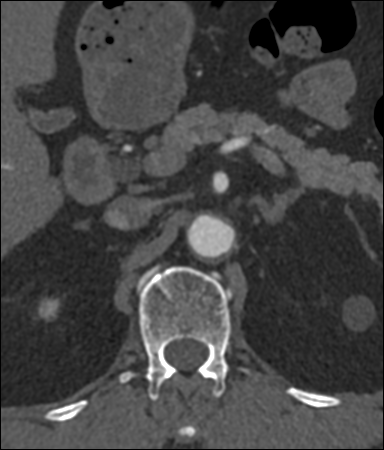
Axial CT angiogram image of the abdomen.
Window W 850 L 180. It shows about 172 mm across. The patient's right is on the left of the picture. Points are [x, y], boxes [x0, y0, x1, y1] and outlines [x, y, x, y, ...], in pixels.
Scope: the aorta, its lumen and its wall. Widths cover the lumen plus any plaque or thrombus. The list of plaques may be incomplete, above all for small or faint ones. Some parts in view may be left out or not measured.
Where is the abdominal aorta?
[188, 215, 236, 263].
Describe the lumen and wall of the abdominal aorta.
Contrast-filled lumen: outline [201, 215, 219, 219, 233, 230, 233, 240, 227, 251, 211, 256, 202, 255, 194, 250, 189, 242, 188, 231, 194, 220], about 340 HU. Non-calcified wall material: [215, 260], on the posterior side.
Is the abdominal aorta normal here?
Not aneurysmal, dissected or narrowed.
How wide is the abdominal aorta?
Measuring 22 by 21 mm.